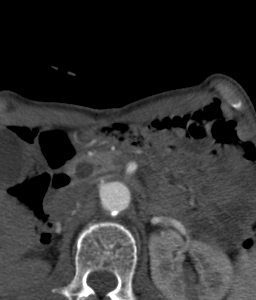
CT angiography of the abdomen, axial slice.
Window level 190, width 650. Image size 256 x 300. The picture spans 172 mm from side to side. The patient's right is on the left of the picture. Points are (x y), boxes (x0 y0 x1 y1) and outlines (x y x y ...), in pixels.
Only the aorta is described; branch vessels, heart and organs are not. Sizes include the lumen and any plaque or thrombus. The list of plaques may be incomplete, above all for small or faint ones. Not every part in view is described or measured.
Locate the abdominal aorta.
(101 182 129 214).
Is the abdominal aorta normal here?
Single lumen, without aneurysm or stenosis.
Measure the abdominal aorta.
21 x 19 mm.
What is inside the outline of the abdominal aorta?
Lumen: about 320 HU. Wall calcification: (114 213), along the posterior wall.